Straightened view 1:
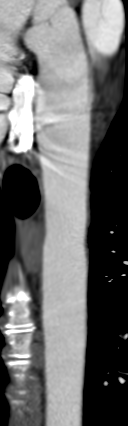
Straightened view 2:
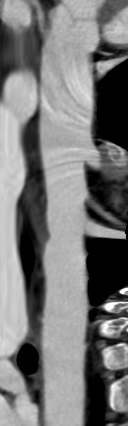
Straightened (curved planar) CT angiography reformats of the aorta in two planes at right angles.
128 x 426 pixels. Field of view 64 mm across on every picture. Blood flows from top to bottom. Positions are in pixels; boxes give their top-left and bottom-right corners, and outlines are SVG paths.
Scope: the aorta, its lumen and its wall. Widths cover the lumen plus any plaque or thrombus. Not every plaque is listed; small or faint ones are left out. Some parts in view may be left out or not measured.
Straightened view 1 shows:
Aorta from the ascending part to the descending thoracic part x1=33 y1=0 x2=90 y2=425: unremarkable, greatest width here about 27 mm.
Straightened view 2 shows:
Aorta from the ascending part to the descending thoracic part x1=40 y1=0 x2=98 y2=425: unremarkable, greatest width here about 26 mm.
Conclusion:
Normal aorta here.